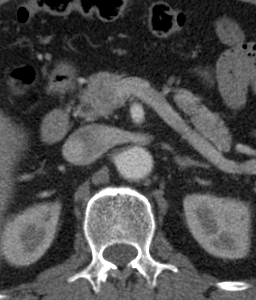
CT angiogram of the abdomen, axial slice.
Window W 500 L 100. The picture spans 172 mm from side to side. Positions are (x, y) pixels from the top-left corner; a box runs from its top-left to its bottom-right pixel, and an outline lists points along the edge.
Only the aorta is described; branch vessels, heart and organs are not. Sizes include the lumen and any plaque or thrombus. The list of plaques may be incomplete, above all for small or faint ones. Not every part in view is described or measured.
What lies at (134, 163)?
Contrast-filled lumen of the abdominal aorta.
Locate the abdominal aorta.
Outline (133, 147) (141, 147) (144, 149) (151, 157) (152, 161) (150, 170) (143, 177) (137, 179) (125, 178) (115, 164) (116, 157) (124, 149).
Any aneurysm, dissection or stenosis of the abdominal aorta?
Single lumen, without aneurysm or stenosis.
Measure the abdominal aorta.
Diameter about 23 mm.
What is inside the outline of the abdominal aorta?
Contrast-filled lumen: about 190 HU.